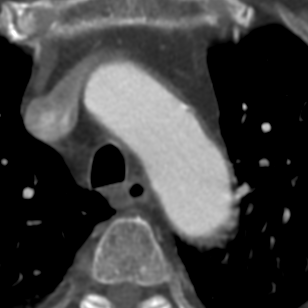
Transverse CT angiography image through the upper chest.
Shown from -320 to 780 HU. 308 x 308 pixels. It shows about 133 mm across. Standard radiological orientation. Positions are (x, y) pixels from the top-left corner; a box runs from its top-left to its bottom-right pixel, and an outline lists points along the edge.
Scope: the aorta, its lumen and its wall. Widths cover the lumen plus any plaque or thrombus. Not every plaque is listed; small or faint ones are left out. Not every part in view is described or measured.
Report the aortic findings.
Aortic arch: outline (109, 65) (130, 65) (164, 88) (174, 100) (182, 100) (192, 110) (204, 138) (221, 156) (229, 192) (227, 215) (210, 231) (190, 234) (169, 216) (160, 193) (152, 185) (151, 166) (131, 144) (87, 106) (86, 88) (89, 80) (100, 68)
- finding: no aneurysm, dissection or stenosis
- size: cut lengthwise, about 30 mm wide
- lumen: near 500 HU